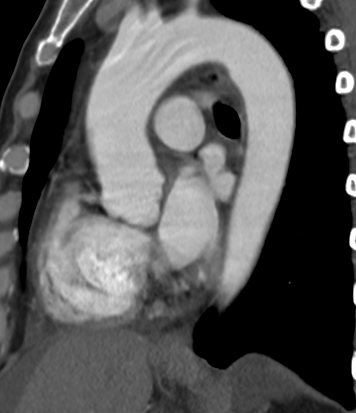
Oblique sagittal (candy-cane) CT angiogram reformat of the thoracic aorta.
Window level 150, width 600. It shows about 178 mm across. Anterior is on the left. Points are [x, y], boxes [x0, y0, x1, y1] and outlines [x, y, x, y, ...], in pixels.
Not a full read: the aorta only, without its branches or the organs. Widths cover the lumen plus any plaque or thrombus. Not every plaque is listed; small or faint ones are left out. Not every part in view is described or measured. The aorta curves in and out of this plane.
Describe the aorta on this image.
[{"segment": "aorta from the ascending part to the descending thoracic part", "location": "outline [192, 2, 198, 17, 243, 24, 263, 39, 285, 69, 292, 99, 281, 185, 244, 280, 230, 295, 222, 275, 247, 158, 248, 122, 228, 68, 206, 60, 172, 78, 152, 105, 144, 136, 90, 136, 86, 125, 96, 75, 122, 20, 158, 12, 170, 22]", "finding": "slightly wide in the ascending part (borderline), with no dissection or stenosis", "size": "up to about 35 mm wide on this picture"}]